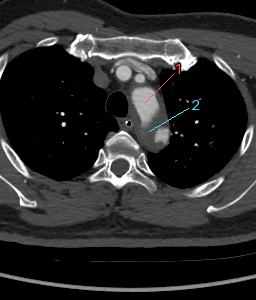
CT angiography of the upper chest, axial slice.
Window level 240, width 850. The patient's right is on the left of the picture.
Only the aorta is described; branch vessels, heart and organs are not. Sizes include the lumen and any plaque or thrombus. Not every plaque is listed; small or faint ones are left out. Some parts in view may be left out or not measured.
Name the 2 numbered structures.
1. True lumen of the aortic arch.
2. Non-calcified plaque or thrombus in the aortic arch.
Dissection of the aortic arch.